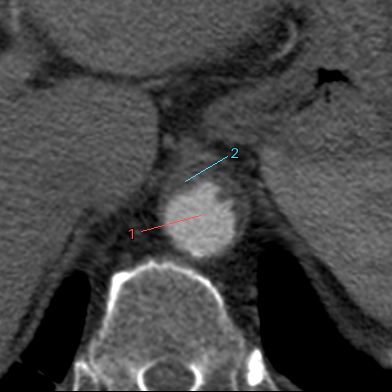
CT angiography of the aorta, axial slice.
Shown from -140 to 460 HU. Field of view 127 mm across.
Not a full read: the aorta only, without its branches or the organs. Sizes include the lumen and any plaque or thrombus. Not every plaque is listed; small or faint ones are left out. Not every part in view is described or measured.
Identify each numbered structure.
1. Contrast-filled lumen of the aorta.
2. Non-calcified wall material in the aorta.
Mild dilatation of the aorta. Atherosclerosis, with non-calcified plaque or thrombus.